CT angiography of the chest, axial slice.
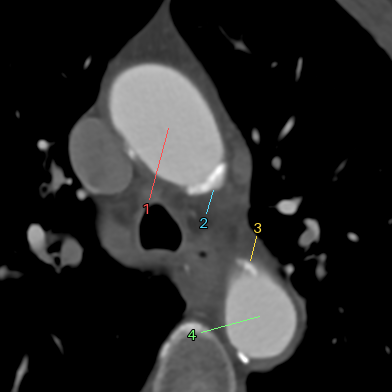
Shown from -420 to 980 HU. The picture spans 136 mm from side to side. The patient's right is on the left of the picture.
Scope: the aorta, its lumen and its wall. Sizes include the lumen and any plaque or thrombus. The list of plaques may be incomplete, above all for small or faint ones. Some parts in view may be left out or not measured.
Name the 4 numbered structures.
1. Lumen of the ascending aorta.
2. Wall calcification in the ascending aorta.
3. Wall calcification in the descending aorta.
4. Lumen of the descending aorta.
No dissection or stenosis here. Atherosclerosis, with calcified plaque.